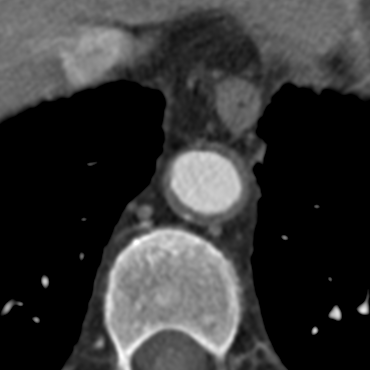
Transverse CT angiogram image through the aorta.
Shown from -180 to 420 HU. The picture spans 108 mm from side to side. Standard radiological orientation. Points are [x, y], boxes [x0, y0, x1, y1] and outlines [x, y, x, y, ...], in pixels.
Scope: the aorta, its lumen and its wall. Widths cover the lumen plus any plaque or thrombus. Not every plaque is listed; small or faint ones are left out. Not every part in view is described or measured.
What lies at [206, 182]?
Contrast-filled lumen of the aorta.
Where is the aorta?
Outline [197, 143, 227, 147, 247, 171, 247, 194, 242, 203, 217, 222, 186, 218, 167, 196, 165, 178, 169, 164, 181, 150].
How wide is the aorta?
24 x 23 mm.
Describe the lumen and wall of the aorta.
Contrast-filled lumen: [206, 182]. Non-calcified plaque or thrombus: outline [169, 190, 193, 212, 226, 211, 229, 216, 217, 222, 186, 218, 172, 206], along the posterior wall; outline [197, 143, 227, 147, 247, 171, 247, 184, 241, 183, 238, 170, 228, 158, 214, 151, 198, 151], on the left anterior side.
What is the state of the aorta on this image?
No aneurysm, dissection or stenosis.